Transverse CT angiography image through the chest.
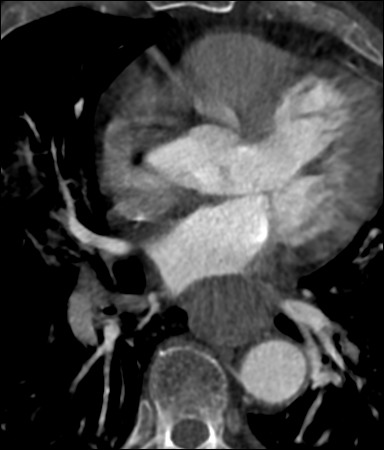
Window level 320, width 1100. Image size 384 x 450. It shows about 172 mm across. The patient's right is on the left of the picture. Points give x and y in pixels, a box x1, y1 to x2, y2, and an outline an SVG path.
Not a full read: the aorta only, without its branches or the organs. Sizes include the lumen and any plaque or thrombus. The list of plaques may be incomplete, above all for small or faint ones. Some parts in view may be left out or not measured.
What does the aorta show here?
[{"segment": "descending aorta", "location": "x1=242 y1=342 x2=303 y2=401", "finding": "not aneurysmal, dissected or narrowed", "size": "diameter about 27 mm"}]